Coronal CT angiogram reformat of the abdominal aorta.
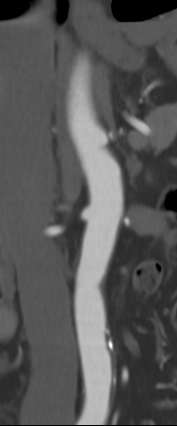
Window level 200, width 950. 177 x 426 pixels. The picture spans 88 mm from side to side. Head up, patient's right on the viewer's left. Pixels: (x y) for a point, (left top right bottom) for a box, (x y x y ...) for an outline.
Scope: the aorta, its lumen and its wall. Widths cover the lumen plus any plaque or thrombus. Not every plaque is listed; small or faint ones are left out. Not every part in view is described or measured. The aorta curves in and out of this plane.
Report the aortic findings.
Aorta from the diaphragm to the abdominal part: outline (77 70 85 73 90 112 118 166 122 195 122 218 99 282 104 285 98 286 115 366 103 424 76 424 86 400 75 317 76 255 91 202 71 131)
- finding: not aneurysmal, dissected or narrowed
- size: cut off-center by this plane
- non-calcified wall material: (79 255), about 30 HU
- wall calcification: (110 344)